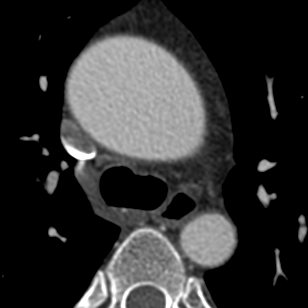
Transverse CT angiography image through the chest.
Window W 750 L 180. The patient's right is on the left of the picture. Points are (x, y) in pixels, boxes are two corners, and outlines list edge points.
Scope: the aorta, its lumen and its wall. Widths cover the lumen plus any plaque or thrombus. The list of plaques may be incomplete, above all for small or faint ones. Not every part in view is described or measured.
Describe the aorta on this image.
Ascending aorta (68, 36)-(203, 160): aneurysm. Lumen: about 310 HU.
Descending aorta (180, 214)-(234, 264): no aneurysm, dissection or stenosis.